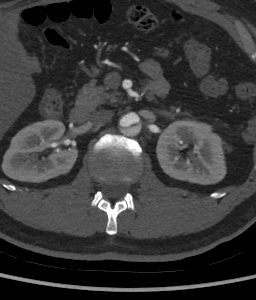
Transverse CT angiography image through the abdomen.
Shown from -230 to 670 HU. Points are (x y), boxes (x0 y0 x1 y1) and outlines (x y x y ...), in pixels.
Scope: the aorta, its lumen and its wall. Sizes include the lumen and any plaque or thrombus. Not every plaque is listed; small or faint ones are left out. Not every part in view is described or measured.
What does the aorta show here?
Abdominal aorta: (120 113 139 135)
- finding: dissected, with a true and a false lumen
- true lumen: outline (129 113 136 114 138 121 122 126 120 124 120 119), along the anterior wall, about 420 HU
- false lumen: outline (138 125 139 130 135 134 126 135 122 132 122 129 131 128), along the posterior wall, about 280 HU